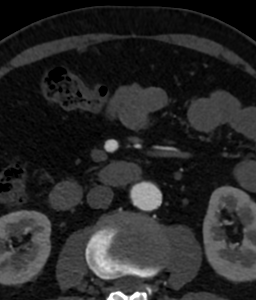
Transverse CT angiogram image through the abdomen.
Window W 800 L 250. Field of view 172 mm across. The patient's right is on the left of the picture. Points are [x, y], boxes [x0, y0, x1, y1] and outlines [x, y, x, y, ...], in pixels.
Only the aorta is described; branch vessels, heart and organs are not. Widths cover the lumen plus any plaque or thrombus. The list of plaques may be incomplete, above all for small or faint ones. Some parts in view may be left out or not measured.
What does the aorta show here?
[{"segment": "abdominal aorta", "location": "[131, 182, 161, 210]", "finding": "single lumen, without aneurysm or stenosis", "size": "22 x 19 mm"}]